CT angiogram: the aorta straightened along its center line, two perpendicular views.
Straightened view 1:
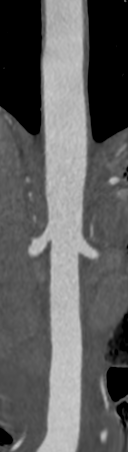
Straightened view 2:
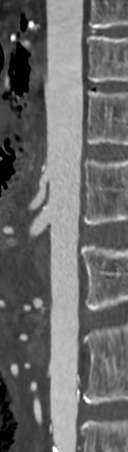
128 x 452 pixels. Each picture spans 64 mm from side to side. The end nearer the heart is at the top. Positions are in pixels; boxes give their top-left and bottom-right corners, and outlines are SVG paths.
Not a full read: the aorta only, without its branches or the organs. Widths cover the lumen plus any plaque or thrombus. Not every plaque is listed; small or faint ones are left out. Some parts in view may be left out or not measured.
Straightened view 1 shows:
Aorta from the descending thoracic part to the abdominal part outline M47 0H81L80 71L85 168L80 197L83 242L76 255L80 400L74 451H38L48 433L53 355V244L44 233L50 221L43 74L47 52Z: not aneurysmal, dissected or narrowed, up to about 20 mm wide on this picture.
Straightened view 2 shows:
Aorta from the descending thoracic part to the abdominal part outline M47 0H81L82 8L75 247L76 373L81 382L74 451H52L55 442L47 429L53 422L49 372L52 227L48 220L50 181L45 179Z: not aneurysmal, dissected or narrowed, up to about 18 mm wide on this picture. Calcified plaque: (x=78, y=392).
Conclusion:
No aneurysm, dissection or stenosis here. Atherosclerosis, with calcified plaque.